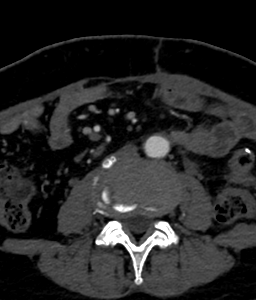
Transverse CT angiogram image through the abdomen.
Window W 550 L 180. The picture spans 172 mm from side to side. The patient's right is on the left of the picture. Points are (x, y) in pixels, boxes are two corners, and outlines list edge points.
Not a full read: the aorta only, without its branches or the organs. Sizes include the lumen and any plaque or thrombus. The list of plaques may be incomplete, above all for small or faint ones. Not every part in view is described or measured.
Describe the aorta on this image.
[{"segment": "abdominal aorta", "location": "(145, 136)-(168, 157)", "finding": "no aneurysm, dissection or stenosis", "size": "16 x 15 mm", "lumen": "near 270 HU"}]